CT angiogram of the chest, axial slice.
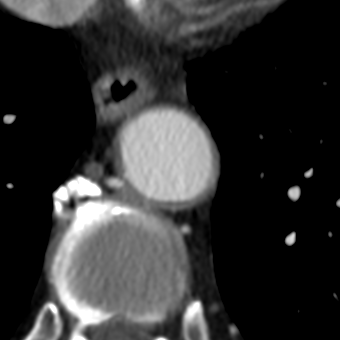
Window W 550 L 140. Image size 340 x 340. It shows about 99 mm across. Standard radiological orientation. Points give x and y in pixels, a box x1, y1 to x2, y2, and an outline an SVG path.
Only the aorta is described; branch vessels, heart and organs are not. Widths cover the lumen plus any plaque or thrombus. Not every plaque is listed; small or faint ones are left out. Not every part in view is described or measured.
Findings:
Descending thoracic aorta x1=120 y1=108 x2=213 y2=201: no aneurysm, dissection or stenosis, measuring 30 by 26 mm.
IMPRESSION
No aneurysm, dissection or stenosis here.